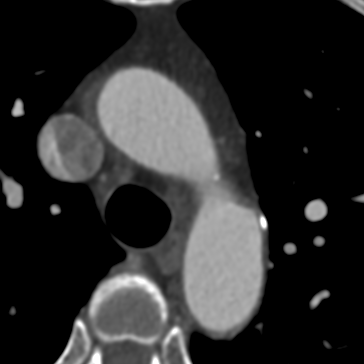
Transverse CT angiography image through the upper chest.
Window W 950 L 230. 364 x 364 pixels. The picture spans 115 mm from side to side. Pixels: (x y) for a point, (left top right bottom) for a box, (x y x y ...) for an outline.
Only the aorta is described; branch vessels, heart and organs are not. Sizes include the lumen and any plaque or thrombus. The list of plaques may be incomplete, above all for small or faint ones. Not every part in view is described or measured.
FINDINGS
Aortic arch outline (130 68 151 70 190 98 211 138 220 186 238 206 251 210 260 219 262 279 258 297 249 315 230 330 207 328 191 313 185 296 185 252 204 192 193 179 138 162 115 145 100 124 98 100 104 85 117 72): single lumen, without aneurysm or stenosis, cut lengthwise, about 26 mm wide.
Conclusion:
No aneurysm, dissection or stenosis here.